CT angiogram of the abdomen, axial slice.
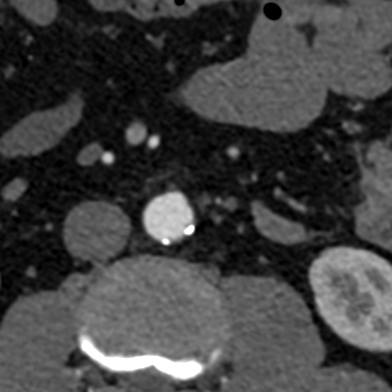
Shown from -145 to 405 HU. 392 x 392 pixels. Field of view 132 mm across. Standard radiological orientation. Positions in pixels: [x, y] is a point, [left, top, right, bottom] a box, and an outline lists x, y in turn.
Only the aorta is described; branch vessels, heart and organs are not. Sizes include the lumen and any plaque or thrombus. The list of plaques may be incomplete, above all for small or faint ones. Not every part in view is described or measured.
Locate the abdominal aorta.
[145, 194, 190, 239].
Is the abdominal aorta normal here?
No aneurysm, dissection or stenosis.
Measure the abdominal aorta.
About 15 mm across.
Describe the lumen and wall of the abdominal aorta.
Contrast-filled lumen: near 280 HU.